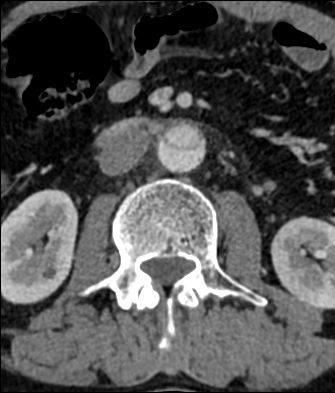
CT angiogram of the abdomen, axial slice.
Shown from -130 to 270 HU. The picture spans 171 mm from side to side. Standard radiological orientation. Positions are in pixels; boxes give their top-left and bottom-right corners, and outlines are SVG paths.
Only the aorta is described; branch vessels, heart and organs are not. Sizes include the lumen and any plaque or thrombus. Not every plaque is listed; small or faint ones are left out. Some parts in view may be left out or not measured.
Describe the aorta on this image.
Abdominal aorta x1=159 y1=126 x2=203 y2=171: dissection, diameter about 23 mm. True lumen: (x=183, y=136), on the anterior side. False lumen: outline M161 140L177 149L178 147L196 149L202 145L203 155L198 159V163L187 171L169 169L159 158Z, along the posterior wall, near 160 HU.